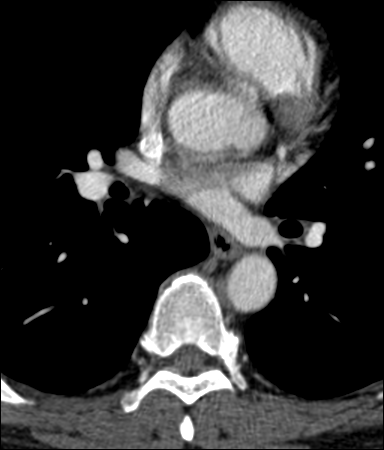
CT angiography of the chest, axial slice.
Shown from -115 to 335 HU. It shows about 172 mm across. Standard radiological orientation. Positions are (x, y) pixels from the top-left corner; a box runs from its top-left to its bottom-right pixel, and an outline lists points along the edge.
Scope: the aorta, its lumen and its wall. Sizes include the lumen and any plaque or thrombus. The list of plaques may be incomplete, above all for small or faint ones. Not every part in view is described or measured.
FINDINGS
Descending thoracic aorta outline (247, 257) (264, 258) (273, 270) (272, 297) (263, 308) (255, 311) (236, 308) (225, 293) (228, 272): not aneurysmal, dissected or narrowed, measuring 25 by 22 mm.
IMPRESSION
No aneurysm, dissection or stenosis here.